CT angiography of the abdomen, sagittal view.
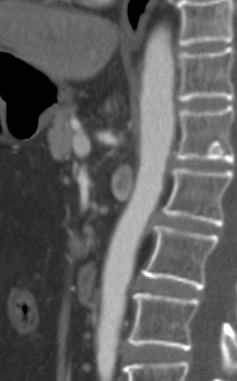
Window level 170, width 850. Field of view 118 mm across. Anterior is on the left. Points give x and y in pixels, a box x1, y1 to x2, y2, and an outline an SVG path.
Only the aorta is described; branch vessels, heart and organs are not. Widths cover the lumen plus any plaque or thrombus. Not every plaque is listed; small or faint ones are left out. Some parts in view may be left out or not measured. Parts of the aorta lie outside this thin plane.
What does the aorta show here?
Aorta from the diaphragm to the abdominal part: outline M156 30L167 33L174 64L173 138L161 192L135 249L114 360L98 362L103 272L111 240L138 177L139 98L144 60Z
- finding: not aneurysmal, dissected or narrowed
- size: up to about 18 mm wide on this picture